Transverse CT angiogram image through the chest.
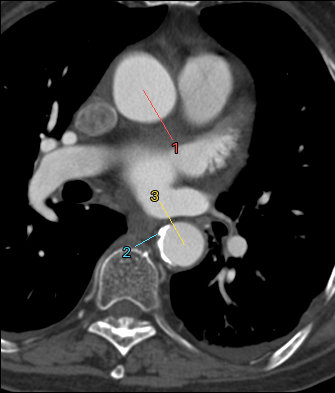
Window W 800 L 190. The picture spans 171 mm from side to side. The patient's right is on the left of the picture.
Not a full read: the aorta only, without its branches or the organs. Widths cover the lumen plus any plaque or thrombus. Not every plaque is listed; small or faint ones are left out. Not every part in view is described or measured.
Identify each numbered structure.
1. Patent lumen of the proximal ascending aorta.
2. Calcified plaque in the descending thoracic aorta.
3. Patent lumen of the descending thoracic aorta.
Borderline calibre of the proximal ascending aorta. Aortic wall calcification.